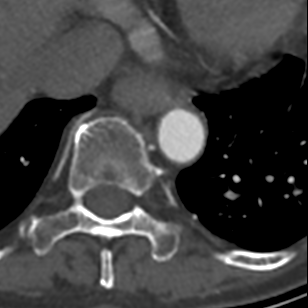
Axial CT angiogram image of the aorta.
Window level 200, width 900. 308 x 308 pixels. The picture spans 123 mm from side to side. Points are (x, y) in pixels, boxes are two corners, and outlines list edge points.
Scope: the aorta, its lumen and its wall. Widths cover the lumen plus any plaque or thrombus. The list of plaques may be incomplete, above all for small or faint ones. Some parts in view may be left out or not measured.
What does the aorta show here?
[{"segment": "aorta", "location": "(159, 109)-(203, 162)", "finding": "no aneurysm, dissection or stenosis", "size": "22 x 18 mm", "contrast-filled lumen": "about 440 HU"}]